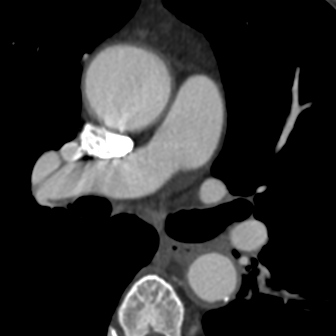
Axial CT angiogram image of the chest.
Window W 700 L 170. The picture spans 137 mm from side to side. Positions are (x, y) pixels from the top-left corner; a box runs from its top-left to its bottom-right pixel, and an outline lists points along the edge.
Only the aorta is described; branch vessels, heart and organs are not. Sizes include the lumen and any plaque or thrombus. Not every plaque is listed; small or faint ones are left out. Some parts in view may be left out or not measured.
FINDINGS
Ascending aorta (86, 49)-(169, 131): not aneurysmal, dissected or narrowed, 34 x 34 mm.
Descending aorta (185, 249)-(241, 305): single lumen, without aneurysm or stenosis, 23 x 23 mm. Lumen: (212, 277). Non-calcified wall material: outline (208, 249) (223, 250) (240, 267) (240, 287) (232, 298) (228, 295) (236, 283) (234, 267) (221, 254) (202, 253), along the left anterior wall. Calcified plaque: (226, 298), on the left posterior side.
Summary:
No aneurysm, dissection or stenosis here. Atherosclerosis, with calcified plaque and non-calcified plaque or thrombus.